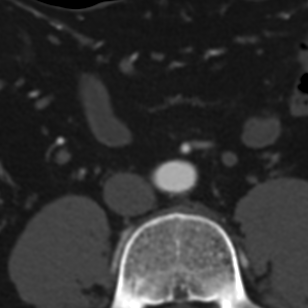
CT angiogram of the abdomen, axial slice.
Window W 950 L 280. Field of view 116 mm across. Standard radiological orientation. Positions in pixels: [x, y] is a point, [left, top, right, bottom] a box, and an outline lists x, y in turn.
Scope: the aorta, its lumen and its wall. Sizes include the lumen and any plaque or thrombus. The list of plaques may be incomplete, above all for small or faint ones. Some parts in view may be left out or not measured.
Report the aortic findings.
Abdominal aorta [155, 161, 195, 192]: unremarkable, short axis about 12 mm (oblique cut). Patent lumen: about 440 HU.